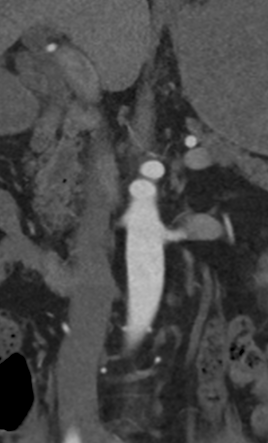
CT angiography of the abdomen, coronal view.
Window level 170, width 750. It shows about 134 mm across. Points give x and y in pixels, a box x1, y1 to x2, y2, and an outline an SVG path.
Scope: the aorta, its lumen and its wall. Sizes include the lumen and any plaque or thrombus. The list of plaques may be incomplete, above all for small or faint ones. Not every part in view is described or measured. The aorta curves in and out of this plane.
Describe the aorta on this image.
Abdominal aorta x1=124 y1=179 x2=167 y2=337: no aneurysm, dissection or stenosis, up to about 18 mm wide on this picture.